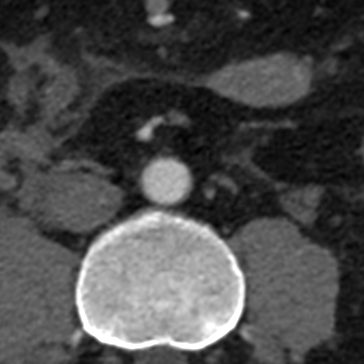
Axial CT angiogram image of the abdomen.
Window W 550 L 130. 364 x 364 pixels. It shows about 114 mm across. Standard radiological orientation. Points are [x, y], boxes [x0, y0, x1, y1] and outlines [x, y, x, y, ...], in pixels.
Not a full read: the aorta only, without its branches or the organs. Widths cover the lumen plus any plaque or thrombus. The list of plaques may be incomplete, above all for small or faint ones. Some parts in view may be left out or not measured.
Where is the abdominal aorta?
[144, 160, 186, 202].
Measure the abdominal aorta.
Diameter about 14 mm.
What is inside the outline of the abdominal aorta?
Lumen: about 230 HU.
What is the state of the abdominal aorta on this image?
Normal.